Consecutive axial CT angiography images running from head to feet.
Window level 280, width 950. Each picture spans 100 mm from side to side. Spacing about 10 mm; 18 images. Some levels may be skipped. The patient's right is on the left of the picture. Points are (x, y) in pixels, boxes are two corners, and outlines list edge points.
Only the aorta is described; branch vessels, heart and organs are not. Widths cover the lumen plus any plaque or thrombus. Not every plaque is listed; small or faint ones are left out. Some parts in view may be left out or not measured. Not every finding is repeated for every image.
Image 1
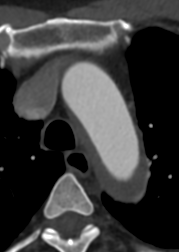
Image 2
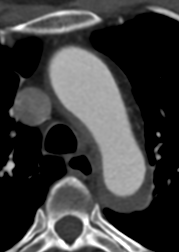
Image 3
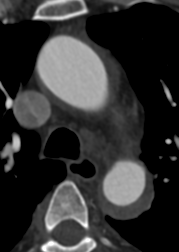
Image 2. Aortic arch outline (69, 46) (79, 47) (95, 55) (107, 67) (119, 90) (133, 138) (145, 154) (151, 170) (149, 197) (138, 208) (112, 210) (106, 206) (98, 192) (97, 172) (90, 147) (51, 85) (49, 76) (51, 58) (57, 51): not aneurysmal, dissected or narrowed, cut lengthwise, about 32 mm wide. Non-calcified wall material: (126, 203).
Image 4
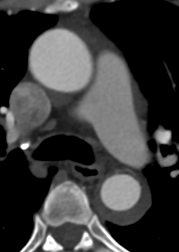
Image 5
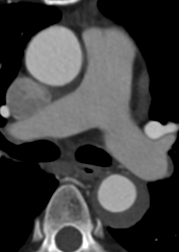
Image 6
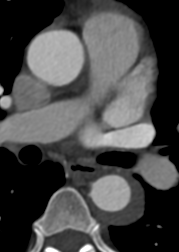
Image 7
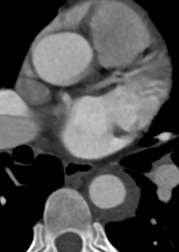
Image 4. Ascending aorta (30, 28)-(92, 91): borderline in width, below aneurysm size; no dissection or stenosis, diameter about 36 mm. Descending aorta (94, 166)-(151, 222): non-enhancing wall thickening beside the lumen, about 32 mm across. Lumen: (120, 192), taking 45% of the vessel's area. Wall thickening: (137, 209), nearly circumferential.
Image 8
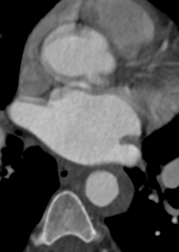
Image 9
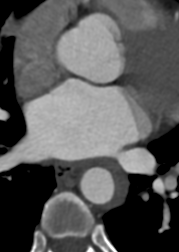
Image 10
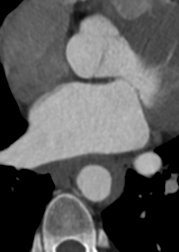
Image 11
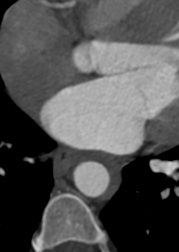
Image 11. Descending aorta (69, 153)-(120, 199): non-enhancing wall thickening beside the lumen, 29 x 26 mm. Lumen: (91, 178), 55% of the cross-section. Wall thickening: (112, 168), nearly circumferential.
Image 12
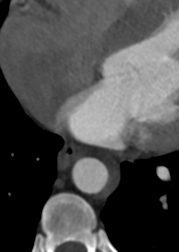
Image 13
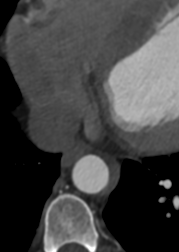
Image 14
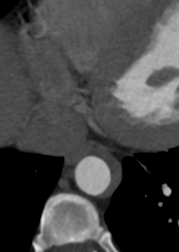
Image 12. Descending aorta (70, 148)-(119, 199): non-enhancing thickening of the wall, 29 x 26 mm. Lumen: (90, 175), 55% of the cross-section. Wall thickening: (111, 166), nearly circumferential.
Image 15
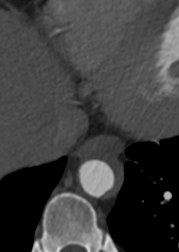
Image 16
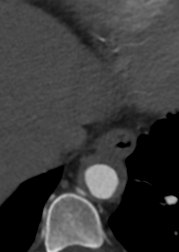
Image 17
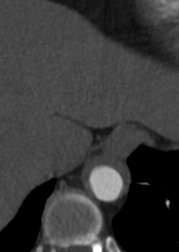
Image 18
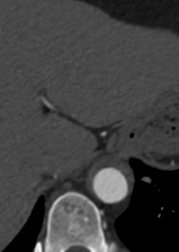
Image 18. Descending aorta (87, 157)-(133, 202): non-enhancing wall thickening beside the lumen, 26 x 26 mm. Lumen: (110, 185), 60% of the cross-section. Wall thickening: (115, 163), on the anterior side.
Summary:
Non-enhancing wall thickening of the descending aorta, seen from images 4 to 18. Mild dilatation of the descending aorta, seen on image 3. Borderline calibre of the ascending aorta, seen on image 4. Non-calcified plaque or thrombus.